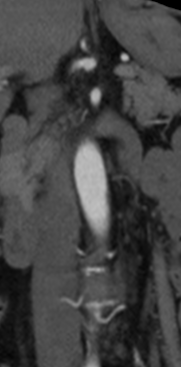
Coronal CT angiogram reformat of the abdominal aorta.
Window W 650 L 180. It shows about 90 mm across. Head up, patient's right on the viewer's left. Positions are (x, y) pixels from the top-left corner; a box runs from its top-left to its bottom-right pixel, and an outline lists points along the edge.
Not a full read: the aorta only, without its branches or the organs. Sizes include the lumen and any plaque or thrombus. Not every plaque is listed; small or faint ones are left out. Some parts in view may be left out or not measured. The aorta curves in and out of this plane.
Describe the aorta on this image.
Abdominal aorta: (75, 145)-(107, 229)
- finding: single lumen, without aneurysm or stenosis
- size: up to about 14 mm wide on this picture